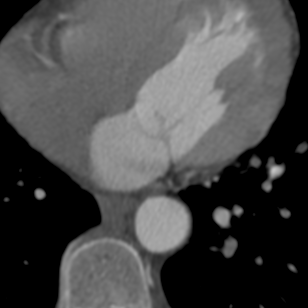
Axial CT angiography image of the chest.
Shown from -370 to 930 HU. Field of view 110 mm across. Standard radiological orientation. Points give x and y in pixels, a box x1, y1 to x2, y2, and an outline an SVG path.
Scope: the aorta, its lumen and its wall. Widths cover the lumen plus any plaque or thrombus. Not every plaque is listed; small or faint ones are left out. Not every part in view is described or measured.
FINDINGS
Descending thoracic aorta x1=135 y1=198 x2=188 y2=251: unremarkable, diameter about 20 mm. Contrast-filled lumen: near 450 HU.
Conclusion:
Normal aorta here.